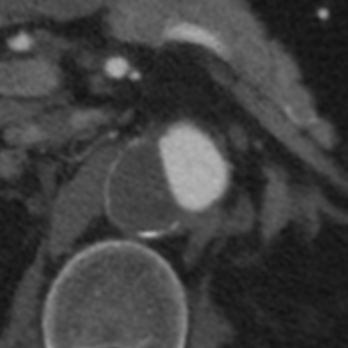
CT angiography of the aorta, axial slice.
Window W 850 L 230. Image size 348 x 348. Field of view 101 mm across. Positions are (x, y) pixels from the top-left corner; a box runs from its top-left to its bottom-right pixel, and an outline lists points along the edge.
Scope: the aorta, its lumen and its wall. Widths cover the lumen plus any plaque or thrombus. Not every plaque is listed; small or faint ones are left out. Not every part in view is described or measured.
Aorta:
Aorta (107, 129)-(223, 236): dissection, with two lumens, measuring 37 by 28 mm. True lumen: (194, 169), on the left anterior side. False lumen: outline (151, 143) (159, 144) (163, 169) (175, 199) (192, 214) (184, 224) (178, 218) (170, 227) (162, 225) (161, 229) (132, 233) (121, 227) (112, 213) (111, 181) (128, 148), on the right posterior side, near 30 HU.
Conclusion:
Dissection of the aorta.